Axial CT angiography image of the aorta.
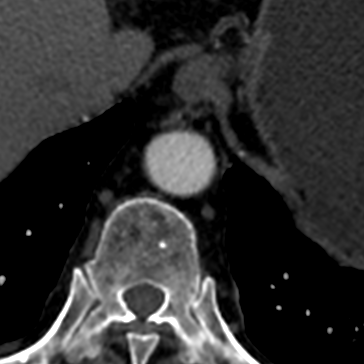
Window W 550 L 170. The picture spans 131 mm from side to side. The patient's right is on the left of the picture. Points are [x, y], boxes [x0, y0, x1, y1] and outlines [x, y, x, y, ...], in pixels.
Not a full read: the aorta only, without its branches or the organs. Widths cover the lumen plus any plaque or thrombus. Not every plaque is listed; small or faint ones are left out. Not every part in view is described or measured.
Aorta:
Aorta outline [173, 132, 199, 136, 211, 150, 213, 171, 207, 183, 197, 191, 173, 193, 152, 179, 147, 165, 148, 148, 158, 138]: single lumen, without aneurysm or stenosis, about 23 mm across.
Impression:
No aneurysm, dissection or stenosis here.